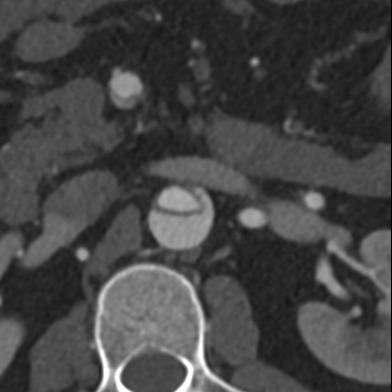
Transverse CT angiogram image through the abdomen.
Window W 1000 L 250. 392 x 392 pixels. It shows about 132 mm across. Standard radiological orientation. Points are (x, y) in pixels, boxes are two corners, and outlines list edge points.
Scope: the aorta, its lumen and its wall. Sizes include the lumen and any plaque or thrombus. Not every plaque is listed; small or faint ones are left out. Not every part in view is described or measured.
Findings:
Abdominal aorta outline (167, 189) (202, 191) (208, 197) (210, 225) (196, 245) (168, 247) (153, 234) (149, 215): dissection, 22 x 20 mm. True lumen: outline (167, 189) (186, 191) (194, 197) (198, 208) (177, 211) (159, 205) (157, 201), along the anterior wall. False lumen: outline (202, 195) (210, 201) (210, 225) (206, 235) (190, 247) (164, 245) (149, 226) (151, 212) (185, 218) (202, 214) (205, 209), along the posterior wall, about 340 HU.
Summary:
Dissection of the abdominal aorta.